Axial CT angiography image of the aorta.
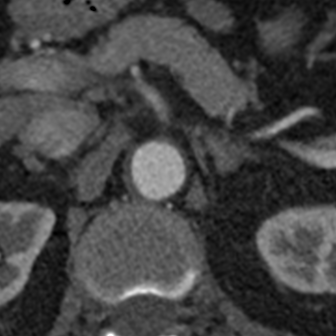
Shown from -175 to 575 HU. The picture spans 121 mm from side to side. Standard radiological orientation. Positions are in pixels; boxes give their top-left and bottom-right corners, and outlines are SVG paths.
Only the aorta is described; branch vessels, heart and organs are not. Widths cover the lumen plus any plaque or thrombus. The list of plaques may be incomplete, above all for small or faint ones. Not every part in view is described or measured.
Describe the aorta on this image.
Aorta: x1=125 y1=144 x2=183 y2=199
- finding: not aneurysmal, dissected or narrowed
- size: measuring 22 by 20 mm
- non-calcified wall material: (x=128, y=174), along the right wall